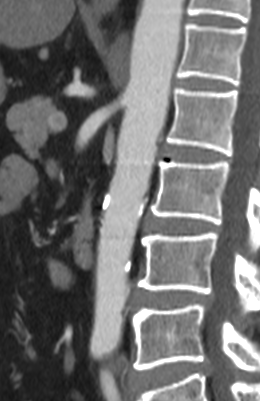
CT angiography of the abdomen, sagittal view.
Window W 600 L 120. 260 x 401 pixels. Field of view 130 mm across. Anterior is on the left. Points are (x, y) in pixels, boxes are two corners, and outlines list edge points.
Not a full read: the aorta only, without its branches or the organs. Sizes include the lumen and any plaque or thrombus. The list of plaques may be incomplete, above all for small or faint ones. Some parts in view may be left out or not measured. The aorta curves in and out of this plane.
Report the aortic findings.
Aorta from the descending thoracic part to the abdominal part outline (145, 0) (182, 0) (176, 53) (168, 79) (163, 120) (155, 136) (155, 150) (142, 193) (147, 200) (129, 245) (129, 268) (124, 274) (128, 295) (120, 309) (117, 341) (110, 350) (93, 350) (105, 199) (118, 168) (120, 136) (127, 111) (122, 99) (132, 77) (134, 37): single lumen, without aneurysm or stenosis, greatest width here about 21 mm. Wall calcification: (106, 202); (127, 267); (140, 212).